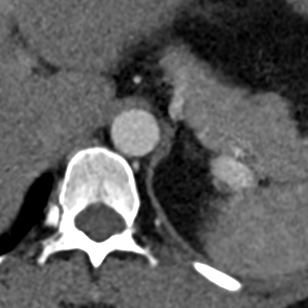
Axial CT angiogram image of the aorta.
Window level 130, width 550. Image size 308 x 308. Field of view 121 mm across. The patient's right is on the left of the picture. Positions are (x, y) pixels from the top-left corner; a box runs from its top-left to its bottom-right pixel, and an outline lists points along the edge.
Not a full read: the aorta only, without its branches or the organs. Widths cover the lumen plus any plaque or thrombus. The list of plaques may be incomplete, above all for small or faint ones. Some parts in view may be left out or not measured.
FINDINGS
Aorta outline (130, 109) (146, 111) (159, 129) (159, 139) (143, 155) (124, 153) (117, 148) (112, 137) (114, 118): normal, diameter about 19 mm. Lumen: about 220 HU.
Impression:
Normal aorta here.